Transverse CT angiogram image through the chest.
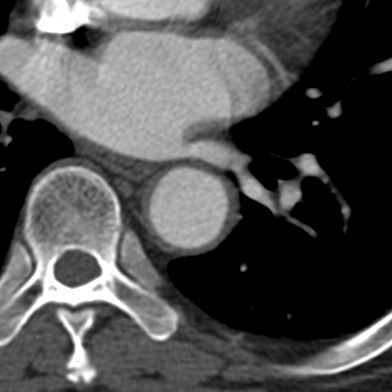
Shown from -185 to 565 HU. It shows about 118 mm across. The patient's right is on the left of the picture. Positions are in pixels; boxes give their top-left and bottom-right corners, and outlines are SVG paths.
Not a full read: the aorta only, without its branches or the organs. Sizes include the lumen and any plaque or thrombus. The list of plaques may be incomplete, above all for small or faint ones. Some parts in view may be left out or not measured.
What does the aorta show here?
Descending thoracic aorta outline M179 162H201L213 167L226 178L235 196L231 230L219 244L202 252L168 248L154 237L145 219L149 185L161 171Z: single lumen, without aneurysm or stenosis, about 28 mm across. Contrast-filled lumen: (x=190, y=207).